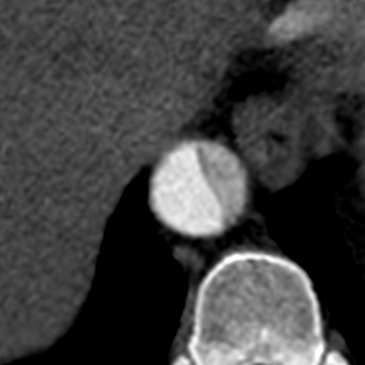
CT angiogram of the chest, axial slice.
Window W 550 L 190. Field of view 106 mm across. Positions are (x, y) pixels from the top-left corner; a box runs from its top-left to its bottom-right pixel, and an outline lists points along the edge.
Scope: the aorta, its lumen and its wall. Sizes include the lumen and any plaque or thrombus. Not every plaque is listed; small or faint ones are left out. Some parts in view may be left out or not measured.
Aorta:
Descending thoracic aorta (150, 140)-(245, 236): dissected, with a true and a false lumen, measuring 28 by 28 mm. True lumen: outline (201, 140) (224, 147) (243, 170) (243, 205) (233, 217) (205, 175) (198, 150), on the left anterior side, about 240 HU. False lumen: outline (183, 140) (197, 140) (197, 157) (202, 159) (204, 175) (213, 194) (227, 207) (229, 218) (220, 233) (182, 233) (168, 226) (152, 207) (154, 171) (161, 157), on the right posterior side, near 380 HU.
IMPRESSION
Dissection of the descending thoracic aorta.